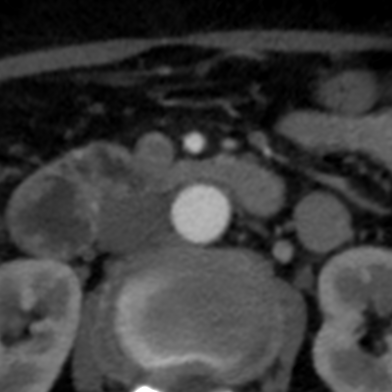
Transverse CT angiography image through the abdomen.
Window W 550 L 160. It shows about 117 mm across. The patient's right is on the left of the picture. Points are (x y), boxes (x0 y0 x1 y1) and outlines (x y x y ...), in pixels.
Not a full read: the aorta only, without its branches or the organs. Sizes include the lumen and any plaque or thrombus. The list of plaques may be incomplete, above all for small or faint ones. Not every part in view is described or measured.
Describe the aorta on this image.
Abdominal aorta: (173 187 228 240)
- finding: not aneurysmal, dissected or narrowed
- size: about 17 mm across